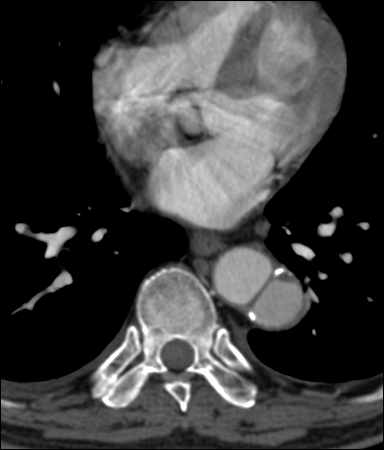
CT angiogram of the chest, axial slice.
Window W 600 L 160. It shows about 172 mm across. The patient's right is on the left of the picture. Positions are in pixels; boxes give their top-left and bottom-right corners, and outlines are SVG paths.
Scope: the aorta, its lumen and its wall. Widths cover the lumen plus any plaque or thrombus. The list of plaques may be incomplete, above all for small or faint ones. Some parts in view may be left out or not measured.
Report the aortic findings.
[{"segment": "descending aorta", "location": "x1=213 y1=248 x2=303 y2=326", "finding": "dissection, with two lumens", "size": "about 28 mm wide, cut at a slant", "true lumen": "outline M234 248L260 251L273 268L251 300L238 304L228 302L216 293L213 282L215 264L225 252Z, along the right anterior wall, near 240 HU", "false lumen": "outline M272 279L296 282L303 295L302 306L294 319L282 326H264L256 322L255 303Z, on the left posterior side, near 180 HU", "wall calcification": "(x=252, y=316), along the posterior wall; (x=278, y=271), on the left anterior side"}]